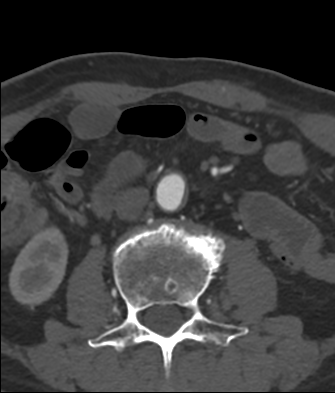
Transverse CT angiography image through the abdomen.
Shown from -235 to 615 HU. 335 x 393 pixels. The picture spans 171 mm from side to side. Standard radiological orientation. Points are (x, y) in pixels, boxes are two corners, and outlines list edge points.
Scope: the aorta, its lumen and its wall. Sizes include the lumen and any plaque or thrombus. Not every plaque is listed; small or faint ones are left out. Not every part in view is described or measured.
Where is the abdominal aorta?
(156, 174)-(185, 210).
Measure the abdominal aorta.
About 15 mm wide, cut at a slant.
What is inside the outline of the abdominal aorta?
Contrast-filled lumen: about 370 HU.
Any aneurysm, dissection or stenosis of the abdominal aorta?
Single lumen, without aneurysm or stenosis.